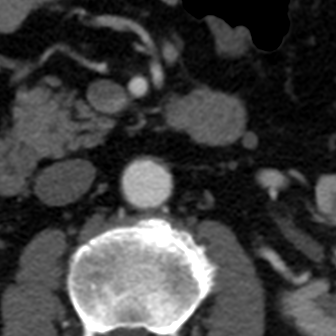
CT angiography of the abdomen, axial slice.
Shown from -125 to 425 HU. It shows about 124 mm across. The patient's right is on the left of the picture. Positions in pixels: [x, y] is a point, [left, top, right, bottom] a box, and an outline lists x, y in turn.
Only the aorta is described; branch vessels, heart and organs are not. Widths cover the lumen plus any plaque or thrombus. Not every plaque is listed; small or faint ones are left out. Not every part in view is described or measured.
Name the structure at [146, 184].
Lumen of the abdominal aorta.
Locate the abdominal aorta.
[123, 155, 170, 207].
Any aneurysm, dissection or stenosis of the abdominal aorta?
Single lumen, without aneurysm or stenosis.
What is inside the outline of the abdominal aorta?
Lumen: near 260 HU. Non-calcified plaque or thrombus: [156, 158], on the anterior side.
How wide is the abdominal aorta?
20 x 18 mm.